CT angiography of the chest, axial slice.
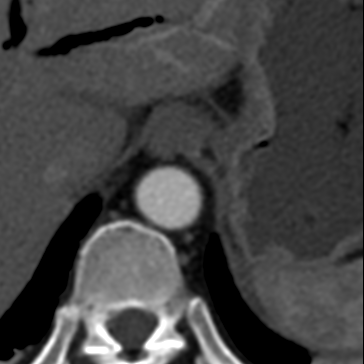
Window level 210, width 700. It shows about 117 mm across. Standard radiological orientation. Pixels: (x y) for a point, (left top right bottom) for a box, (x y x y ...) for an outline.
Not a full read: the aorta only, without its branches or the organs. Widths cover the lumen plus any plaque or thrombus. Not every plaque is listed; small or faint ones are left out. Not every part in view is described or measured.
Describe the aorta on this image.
Descending aorta: outline (160 170 180 172 195 187 195 212 179 225 157 223 142 208 140 188)
- finding: no aneurysm, dissection or stenosis
- size: diameter about 18 mm
- contrast-filled lumen: about 310 HU